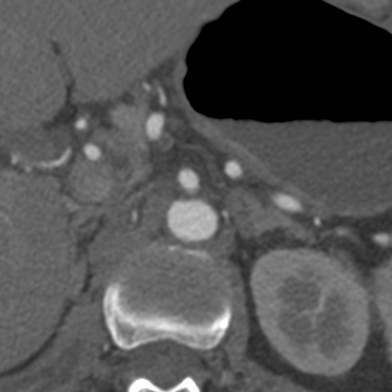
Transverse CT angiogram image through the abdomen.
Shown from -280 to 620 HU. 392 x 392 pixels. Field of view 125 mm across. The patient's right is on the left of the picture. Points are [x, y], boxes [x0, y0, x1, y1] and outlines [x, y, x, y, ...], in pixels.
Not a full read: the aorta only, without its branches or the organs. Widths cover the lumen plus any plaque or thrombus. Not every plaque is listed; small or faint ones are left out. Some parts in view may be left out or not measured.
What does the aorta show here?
Abdominal aorta outline [175, 200, 202, 200, 213, 209, 217, 226, 208, 239, 183, 241, 170, 230, 168, 209]: not aneurysmal, dissected or narrowed, measuring 17 by 13 mm. Lumen: near 350 HU.